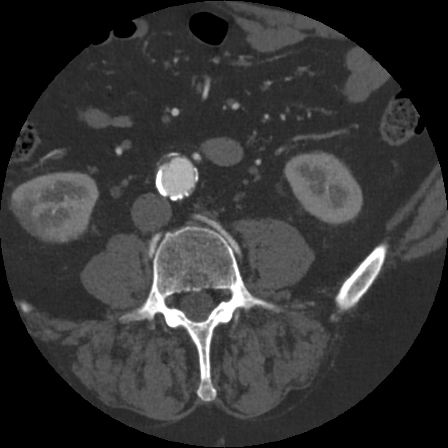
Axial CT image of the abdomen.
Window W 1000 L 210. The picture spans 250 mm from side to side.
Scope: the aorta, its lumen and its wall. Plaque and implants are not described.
Aortic parts shown: abdominal aorta.
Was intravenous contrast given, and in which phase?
Arterial phase. The aortic blood measures about 390 HU.
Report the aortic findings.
No aneurysm or dissection.